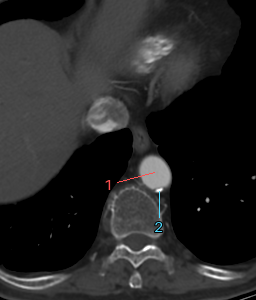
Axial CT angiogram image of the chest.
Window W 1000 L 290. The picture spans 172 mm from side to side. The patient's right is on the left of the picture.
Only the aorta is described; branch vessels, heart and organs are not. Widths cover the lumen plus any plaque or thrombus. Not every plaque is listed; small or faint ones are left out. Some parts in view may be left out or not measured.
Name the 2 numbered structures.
1. Patent lumen of the descending thoracic aorta.
2. Wall calcification in the descending thoracic aorta.
No aneurysm, dissection or stenosis here. Atherosclerosis, with calcified plaque.